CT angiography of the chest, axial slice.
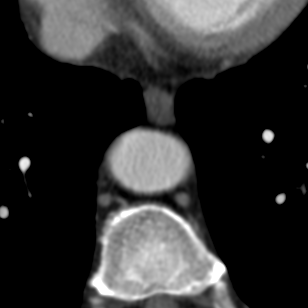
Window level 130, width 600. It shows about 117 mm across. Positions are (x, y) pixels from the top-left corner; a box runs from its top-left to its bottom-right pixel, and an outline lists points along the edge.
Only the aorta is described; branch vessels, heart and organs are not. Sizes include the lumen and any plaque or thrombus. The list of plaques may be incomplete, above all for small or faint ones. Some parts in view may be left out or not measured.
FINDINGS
Descending thoracic aorta (105, 131)-(192, 190): single lumen, without aneurysm or stenosis, short axis about 23 mm (oblique cut). Contrast-filled lumen: near 240 HU. Non-calcified plaque or thrombus: outline (118, 137) (120, 141) (109, 157) (114, 175) (110, 177) (105, 166) (105, 154) (108, 145), along the right wall, about 50 HU.
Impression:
No aneurysm, dissection or stenosis here. Non-calcified plaque or thrombus.